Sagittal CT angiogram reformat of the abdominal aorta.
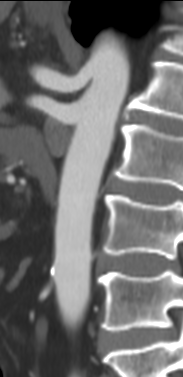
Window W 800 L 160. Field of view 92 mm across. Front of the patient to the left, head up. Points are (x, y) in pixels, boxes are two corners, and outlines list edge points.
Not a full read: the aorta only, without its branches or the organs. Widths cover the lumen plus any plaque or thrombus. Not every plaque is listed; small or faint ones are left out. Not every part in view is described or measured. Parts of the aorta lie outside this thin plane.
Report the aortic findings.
[{"segment": "aorta from the diaphragm to the abdominal part", "location": "outline (103, 41) (117, 43) (128, 66) (128, 80) (93, 203) (89, 228) (92, 243) (89, 291) (80, 317) (69, 323) (58, 301) (56, 283) (50, 279) (51, 253) (63, 168) (77, 126) (74, 120) (91, 84) (86, 64)", "finding": "not aneurysmal, dissected or narrowed", "size": "cut off-center by this plane", "calcified plaque": "(52, 271)"}]